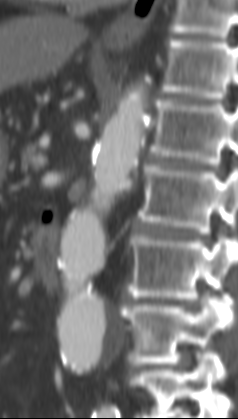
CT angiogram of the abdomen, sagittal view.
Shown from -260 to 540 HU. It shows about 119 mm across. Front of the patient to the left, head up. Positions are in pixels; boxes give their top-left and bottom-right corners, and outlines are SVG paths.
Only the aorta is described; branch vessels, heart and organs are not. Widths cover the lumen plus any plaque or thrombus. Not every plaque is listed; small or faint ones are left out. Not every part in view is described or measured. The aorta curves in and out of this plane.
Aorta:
Abdominal aorta outline M143 81L150 82L148 86L153 98L150 99L149 135L145 152L139 155L137 177L130 178L126 188L111 193L106 205H98L94 196V170L89 165L91 151L103 138L104 129L120 108V100L128 95L126 87Z: single lumen, without aneurysm or stenosis, greatest width here about 24 mm. Patent lumen: outline M133 91L139 92L143 113L139 125L136 158L125 176L130 183L126 188L120 187L111 193L106 205H98L94 194L99 179L95 176L94 170L97 168L101 155L99 142L103 138L107 124L119 113L122 101L127 99Z. Non-calcified wall material: (x=130, y=175); (x=145, y=95). Calcified plaque: (x=96, y=151); (x=146, y=120).
Abdominal aorta x1=57 y1=209 x2=103 y2=262: no aneurysm, dissection or stenosis, greatest width here about 20 mm.
Abdominal aorta x1=57 y1=261 x2=123 y2=378: aneurysmal dilatation, greatest width here about 31 mm. Patent lumen: outline M66 262L102 263L88 273L83 282V288L87 289L84 293L86 300L90 302L96 296L102 302L103 314L99 355L95 363L86 364V371H80L75 361L69 362L61 350L59 319L69 298Z. Non-calcified wall material: (x=112, y=337). Calcified plaque: (x=60, y=264); (x=64, y=359); (x=89, y=289).
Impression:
Aneurysm of the abdominal aorta. Calcified plaque and non-calcified plaque or thrombus.